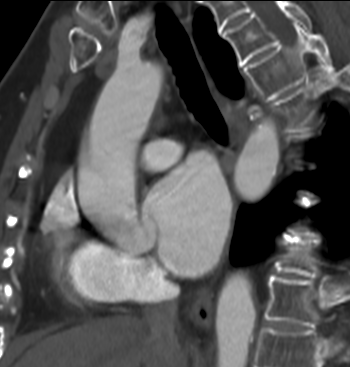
Oblique sagittal (candy-cane) CT angiogram reformat of the thoracic aorta.
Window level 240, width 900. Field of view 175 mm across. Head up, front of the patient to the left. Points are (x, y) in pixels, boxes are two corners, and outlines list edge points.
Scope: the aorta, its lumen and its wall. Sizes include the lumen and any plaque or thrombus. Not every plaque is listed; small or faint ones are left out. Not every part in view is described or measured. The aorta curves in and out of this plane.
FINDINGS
Ascending aorta (85, 62)-(159, 199): single lumen, without aneurysm or stenosis, greatest width here about 26 mm.
Descending aorta (236, 122)-(277, 197): no aneurysm, dissection or stenosis, up to about 18 mm wide on this picture.
Aorta from the descending thoracic part to the diaphragm (217, 277)-(258, 366): not aneurysmal, dissected or narrowed, up to about 18 mm wide on this picture. Non-calcified plaque or thrombus: (253, 296).
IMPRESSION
No aneurysm, dissection or stenosis here. Atherosclerosis, with non-calcified plaque or thrombus.